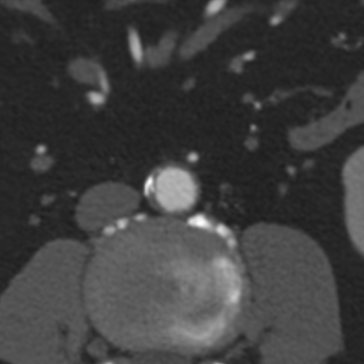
Transverse CT angiogram image through the abdomen.
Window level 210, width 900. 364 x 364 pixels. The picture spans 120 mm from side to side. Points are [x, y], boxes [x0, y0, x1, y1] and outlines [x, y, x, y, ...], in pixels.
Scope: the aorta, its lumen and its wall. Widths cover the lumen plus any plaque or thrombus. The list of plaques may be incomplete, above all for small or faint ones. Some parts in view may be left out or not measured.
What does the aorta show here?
Abdominal aorta: outline [165, 166, 183, 168, 191, 176, 195, 199, 187, 209, 163, 211, 145, 195, 143, 180]
- finding: no aneurysm, dissection or stenosis
- size: measuring 18 by 15 mm
- patent lumen: outline [165, 168, 179, 168, 191, 176, 195, 199, 187, 209, 167, 211, 157, 201, 153, 182, 161, 179, 159, 171], about 370 HU
- calcified plaque: [149, 182], along the right wall